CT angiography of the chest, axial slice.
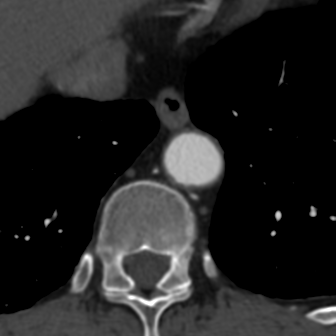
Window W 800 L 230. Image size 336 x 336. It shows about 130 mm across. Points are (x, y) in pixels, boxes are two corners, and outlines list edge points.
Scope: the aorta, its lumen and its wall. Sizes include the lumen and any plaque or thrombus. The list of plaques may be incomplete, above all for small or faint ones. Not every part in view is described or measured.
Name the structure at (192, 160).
Contrast-filled lumen of the descending thoracic aorta.
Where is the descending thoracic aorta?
(164, 132)-(221, 187).
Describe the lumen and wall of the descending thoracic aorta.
Contrast-filled lumen: about 400 HU.
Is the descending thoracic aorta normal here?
Single lumen, without aneurysm or stenosis.
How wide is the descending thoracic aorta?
About 22 mm across.